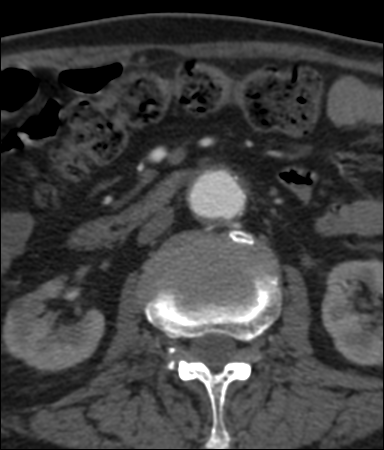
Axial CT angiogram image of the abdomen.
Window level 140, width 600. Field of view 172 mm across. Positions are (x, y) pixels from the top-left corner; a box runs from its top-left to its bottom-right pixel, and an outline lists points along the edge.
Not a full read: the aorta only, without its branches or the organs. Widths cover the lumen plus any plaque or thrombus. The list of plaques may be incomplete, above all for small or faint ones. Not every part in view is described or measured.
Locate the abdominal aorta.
(191, 171)-(245, 225).
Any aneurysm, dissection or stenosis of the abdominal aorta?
No aneurysm, dissection or stenosis.
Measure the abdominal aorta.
About 25 mm across.
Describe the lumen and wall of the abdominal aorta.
Lumen: near 260 HU. Non-calcified wall material: outline (199, 216) (224, 218) (229, 220) (229, 223) (210, 225) (201, 221), on the posterior side.